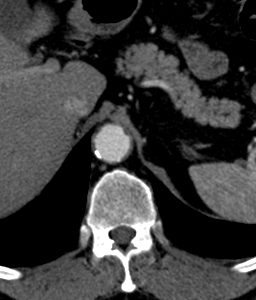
CT angiography of the aorta, axial slice.
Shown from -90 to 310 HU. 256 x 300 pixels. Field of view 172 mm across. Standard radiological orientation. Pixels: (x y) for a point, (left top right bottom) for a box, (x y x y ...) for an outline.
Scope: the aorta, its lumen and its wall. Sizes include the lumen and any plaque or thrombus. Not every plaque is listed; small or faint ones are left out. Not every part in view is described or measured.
Aorta:
Aorta outline (107 125 119 126 129 139 129 146 126 152 117 160 107 160 98 157 95 153 96 136): no aneurysm, dissection or stenosis, 24 x 23 mm. Calcified plaque: (97 153), on the right posterior side.
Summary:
No aneurysm, dissection or stenosis here. Aortic wall calcification.